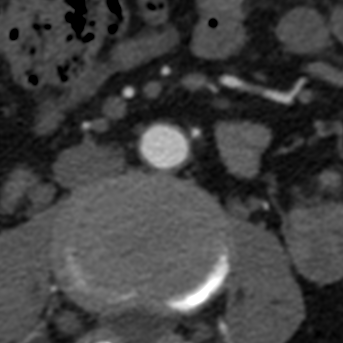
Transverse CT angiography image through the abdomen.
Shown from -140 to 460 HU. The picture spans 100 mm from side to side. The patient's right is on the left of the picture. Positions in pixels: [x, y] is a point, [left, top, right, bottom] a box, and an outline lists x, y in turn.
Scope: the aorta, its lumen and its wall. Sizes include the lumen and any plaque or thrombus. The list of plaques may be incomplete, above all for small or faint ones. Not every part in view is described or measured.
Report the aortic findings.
Abdominal aorta: [143, 127, 183, 165]
- finding: no aneurysm, dissection or stenosis
- size: 12 x 11 mm
- lumen: near 280 HU